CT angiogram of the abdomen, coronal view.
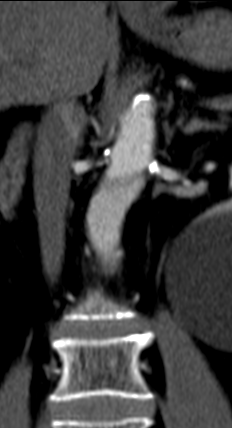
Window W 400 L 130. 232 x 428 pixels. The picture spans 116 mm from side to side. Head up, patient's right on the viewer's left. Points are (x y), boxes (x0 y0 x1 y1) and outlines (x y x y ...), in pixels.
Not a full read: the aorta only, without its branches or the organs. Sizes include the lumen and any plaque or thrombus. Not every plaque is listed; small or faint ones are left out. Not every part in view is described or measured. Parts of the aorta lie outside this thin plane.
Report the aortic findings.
Abdominal aorta outline (135 93 150 96 140 101 140 113 152 121 155 138 150 143 150 159 158 166 140 176 135 199 121 215 114 244 120 253 101 256 90 233 88 213 92 198 108 176 111 158 107 150 117 143 121 119): dissected, though this cut is not the best view of it, cut off-center by this plane. True lumen: outline (132 104 151 124 153 136 150 143 150 156 145 163 146 166 139 173 124 175 122 178 109 178 111 150 117 143 121 132 121 119). False lumen: outline (137 179 141 180 141 184 129 204 124 207 117 229 116 243 112 246 112 254 106 256 95 245 90 233 88 213 92 199 99 194 102 187 109 189 111 186 121 184 130 186), near 170 HU. Non-calcified wall material: (116 251), about 120 HU. Wall calcification: (107 152); (139 98); (152 166); (152 170).